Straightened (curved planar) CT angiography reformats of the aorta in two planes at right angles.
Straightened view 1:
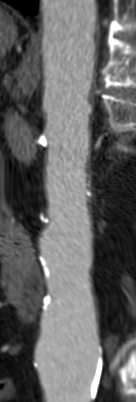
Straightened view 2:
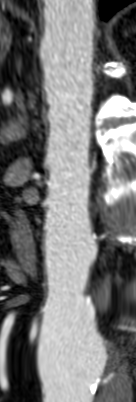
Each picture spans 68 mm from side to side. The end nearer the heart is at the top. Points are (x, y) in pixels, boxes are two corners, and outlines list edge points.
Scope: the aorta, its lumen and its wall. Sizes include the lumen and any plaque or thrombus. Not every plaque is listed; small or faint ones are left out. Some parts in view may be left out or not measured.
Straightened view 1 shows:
Aorta from the diaphragm to the abdominal part outline (42, 0) (94, 0) (92, 37) (98, 55) (87, 146) (87, 155) (93, 159) (92, 194) (85, 203) (91, 282) (42, 316) (48, 284) (40, 239) (49, 224) (43, 169) (49, 150) (42, 130): mild dilatation in the abdominal part, up to about 27 mm wide on this picture. Non-calcified wall material: (88, 168); (90, 95); (95, 59). Wall calcification: (43, 141); (43, 262); (46, 300); (88, 193).
Abdominal aorta outline (89, 287) (97, 302) (93, 309) (102, 358) (102, 371) (96, 395) (90, 401) (46, 401) (39, 371) (33, 363) (36, 356) (35, 349) (42, 331) (40, 324) (42, 317) (66, 304): aneurysmal dilatation, up to about 32 mm wide on this picture. Wall calcification: (36, 364); (94, 389).
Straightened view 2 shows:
Aorta from the diaphragm to the abdominal part outline (44, 0) (91, 0) (98, 47) (91, 68) (86, 207) (96, 252) (86, 292) (95, 311) (41, 296) (49, 285) (43, 261) (49, 210) (49, 189) (42, 182) (46, 82) (37, 57) (45, 35): wider than usual in the abdominal part, up to about 27 mm wide on this picture. Non-calcified wall material: (46, 105); (94, 54).
Abdominal aorta outline (44, 299) (80, 305) (95, 312) (95, 329) (103, 338) (102, 344) (107, 356) (91, 401) (44, 401) (45, 393) (38, 367) (39, 339) (44, 314) (39, 310) (44, 306): aneurysmal dilatation, greatest width here about 34 mm. Wall calcification: (93, 389).
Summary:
Mild dilatation of the abdominal aorta. Aneurysm of the abdominal aorta. Calcified and non-calcified wall material.